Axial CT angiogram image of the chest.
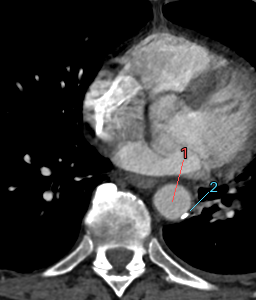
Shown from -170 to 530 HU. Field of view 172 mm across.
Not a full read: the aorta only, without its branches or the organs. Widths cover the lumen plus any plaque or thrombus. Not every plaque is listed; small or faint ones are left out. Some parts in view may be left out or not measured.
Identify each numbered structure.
1. Contrast-filled lumen of the descending aorta.
2. Calcified plaque in the descending aorta.
No aneurysm, dissection or stenosis here. Atherosclerosis, with aortic wall calcification.